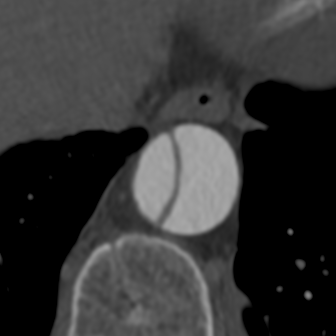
Axial CT angiogram image of the aorta.
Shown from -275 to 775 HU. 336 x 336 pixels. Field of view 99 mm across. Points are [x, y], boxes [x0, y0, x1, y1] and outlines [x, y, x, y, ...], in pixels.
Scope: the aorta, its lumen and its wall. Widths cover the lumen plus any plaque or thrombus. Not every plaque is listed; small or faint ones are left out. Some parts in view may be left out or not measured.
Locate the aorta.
[133, 126, 237, 234].
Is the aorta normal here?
Dissection.
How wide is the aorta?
About 31 mm across.
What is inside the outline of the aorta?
True lumen: outline [163, 133, 173, 142, 176, 176, 169, 190, 169, 202, 157, 221, 152, 221, 138, 207, 133, 179, 142, 152], along the right wall. False lumen: [208, 182], along the left wall, about 380 HU.